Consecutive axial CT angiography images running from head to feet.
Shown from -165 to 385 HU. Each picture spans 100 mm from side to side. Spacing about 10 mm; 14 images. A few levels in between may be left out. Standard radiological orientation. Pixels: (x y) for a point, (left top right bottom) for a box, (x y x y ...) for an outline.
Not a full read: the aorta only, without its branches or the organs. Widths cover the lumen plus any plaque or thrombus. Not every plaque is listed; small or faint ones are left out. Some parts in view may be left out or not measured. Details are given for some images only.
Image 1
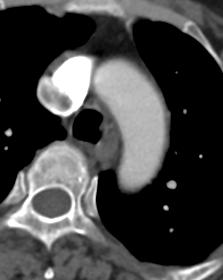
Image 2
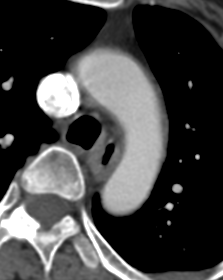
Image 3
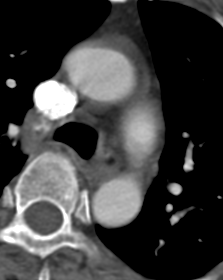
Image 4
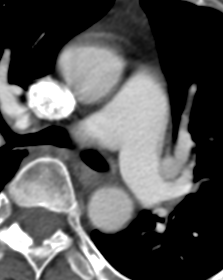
Image 3. Ascending aorta outline (79 49 112 50 118 53 128 63 131 72 131 85 128 89 114 99 96 99 84 93 70 79 70 68 67 65 67 58): no aneurysm, dissection or stenosis, about 22 mm wide, cut at a slant. Descending aorta outline (118 179 129 179 137 187 137 210 120 223 100 221 94 213 94 199 105 183): no aneurysm, dissection or stenosis, about 19 mm wide, cut at a slant.
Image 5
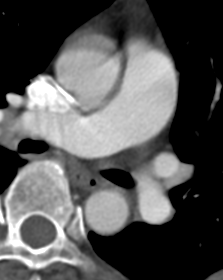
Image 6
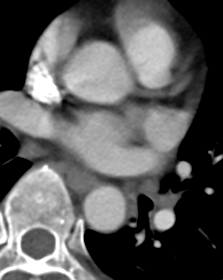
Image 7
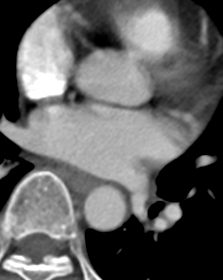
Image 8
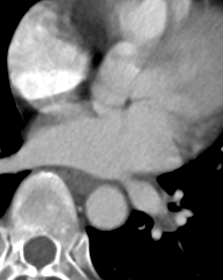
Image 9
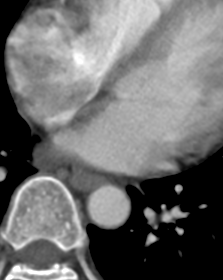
Image 5. Ascending aorta outline (78 50 91 50 107 58 114 58 119 63 116 79 99 102 86 102 58 80 58 60 65 53): no aneurysm, dissection or stenosis, measuring 28 by 23 mm. Descending aorta outline (101 192 115 192 126 204 125 219 113 230 96 229 87 220 87 201): not aneurysmal, dissected or narrowed, about 18 mm across.
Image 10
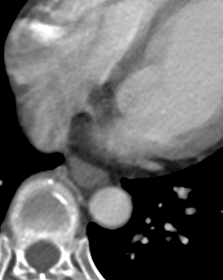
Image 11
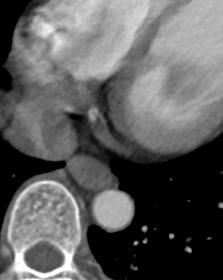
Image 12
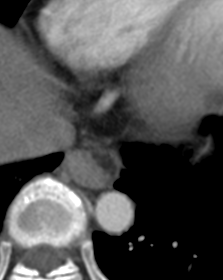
Image 12. Aorta outline (106 194 119 194 129 203 131 218 120 230 107 229 97 218 97 203): not aneurysmal, dissected or narrowed, measuring 17 by 16 mm.
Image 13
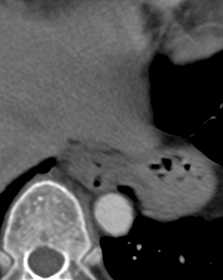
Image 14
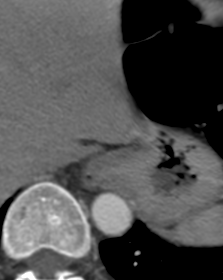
Image 13. Aorta outline (107 195 117 195 129 207 128 225 121 232 110 232 96 217 97 205): single lumen, without aneurysm or stenosis, 18 x 15 mm.
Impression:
No aneurysm, dissection or stenosis on these images.